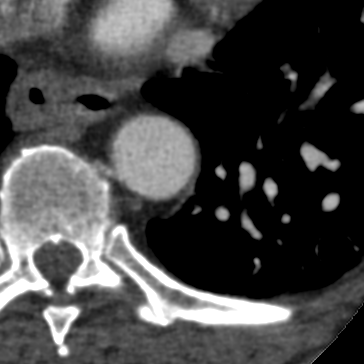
CT of the chest, axial slice.
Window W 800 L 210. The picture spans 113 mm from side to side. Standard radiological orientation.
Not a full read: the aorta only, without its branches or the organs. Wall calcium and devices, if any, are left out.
Aortic parts shown: descending aorta.
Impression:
This is an arterial-phase CT angiogram. Attenuation in the aorta is near 330 HU. No aneurysm or dissection.